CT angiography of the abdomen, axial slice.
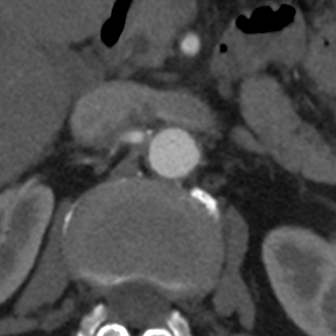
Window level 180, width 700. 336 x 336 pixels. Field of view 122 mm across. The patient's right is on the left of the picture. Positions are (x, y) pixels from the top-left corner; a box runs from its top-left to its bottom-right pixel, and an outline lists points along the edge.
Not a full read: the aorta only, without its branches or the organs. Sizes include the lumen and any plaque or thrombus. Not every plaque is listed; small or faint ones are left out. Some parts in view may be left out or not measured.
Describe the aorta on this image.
Abdominal aorta: outline (166, 129) (183, 131) (198, 150) (198, 161) (185, 174) (166, 176) (151, 165) (151, 142)
- finding: single lumen, without aneurysm or stenosis
- size: measuring 18 by 17 mm